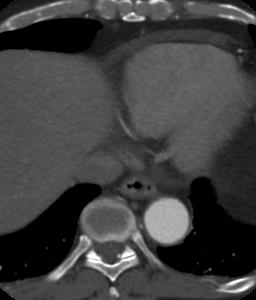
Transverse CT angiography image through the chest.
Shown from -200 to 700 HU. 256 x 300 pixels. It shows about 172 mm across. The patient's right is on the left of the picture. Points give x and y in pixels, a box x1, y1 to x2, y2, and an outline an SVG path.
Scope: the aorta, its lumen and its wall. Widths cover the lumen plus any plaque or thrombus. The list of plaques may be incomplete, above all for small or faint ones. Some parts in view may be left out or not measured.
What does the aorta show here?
Descending thoracic aorta outline M161 198L176 199L184 206L188 215V225L183 236L170 243H163L153 238L149 234L144 222L145 212L154 202Z: single lumen, without aneurysm or stenosis, about 30 mm across.